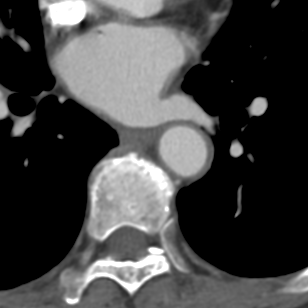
Axial CT angiogram image of the chest.
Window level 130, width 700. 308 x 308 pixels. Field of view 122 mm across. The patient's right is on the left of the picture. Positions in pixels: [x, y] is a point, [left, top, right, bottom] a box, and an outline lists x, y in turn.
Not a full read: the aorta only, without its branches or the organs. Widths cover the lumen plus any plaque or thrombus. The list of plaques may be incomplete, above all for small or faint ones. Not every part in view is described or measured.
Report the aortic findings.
Descending thoracic aorta: outline [177, 124, 195, 124, 212, 141, 212, 157, 208, 165, 194, 175, 177, 175, 160, 158, 160, 141]
- finding: not aneurysmal, dissected or narrowed
- size: about 21 mm across
- lumen: outline [176, 127, 191, 129, 205, 148, 205, 158, 200, 168, 188, 175, 176, 172, 160, 153, 162, 137], near 280 HU
- non-calcified plaque or thrombus: [208, 143], along the left anterior wall, near 70 HU